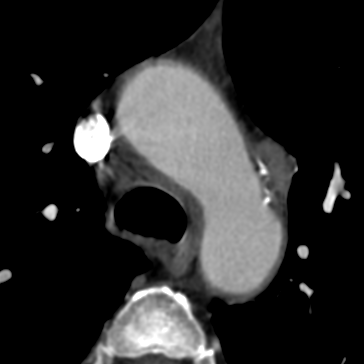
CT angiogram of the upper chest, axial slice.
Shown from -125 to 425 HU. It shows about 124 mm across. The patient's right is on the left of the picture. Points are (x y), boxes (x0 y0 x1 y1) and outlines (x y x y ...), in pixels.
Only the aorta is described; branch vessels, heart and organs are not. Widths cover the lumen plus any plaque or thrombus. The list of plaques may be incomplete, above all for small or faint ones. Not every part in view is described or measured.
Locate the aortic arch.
Outline (157 65 179 65 205 81 231 117 248 162 266 170 266 208 280 225 280 243 266 275 246 291 224 289 208 279 202 265 206 229 202 202 188 188 153 165 119 129 119 103 127 85 141 71).
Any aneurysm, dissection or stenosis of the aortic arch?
No aneurysm, dissection or stenosis.
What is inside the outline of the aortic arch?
Patent lumen: near 230 HU. Calcified plaque: (263 171); (267 199).
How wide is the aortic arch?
Seen along its length, about 32 mm in width.